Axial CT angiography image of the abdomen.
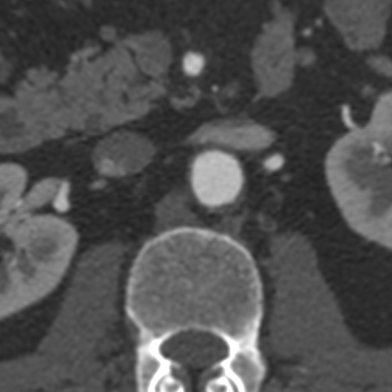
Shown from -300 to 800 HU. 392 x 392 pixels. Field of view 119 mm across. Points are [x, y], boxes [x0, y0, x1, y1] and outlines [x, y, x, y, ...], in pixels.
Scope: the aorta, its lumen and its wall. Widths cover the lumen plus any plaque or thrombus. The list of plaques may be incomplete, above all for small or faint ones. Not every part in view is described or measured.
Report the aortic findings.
Abdominal aorta [193, 153, 239, 203]: single lumen, without aneurysm or stenosis, measuring 16 by 14 mm.